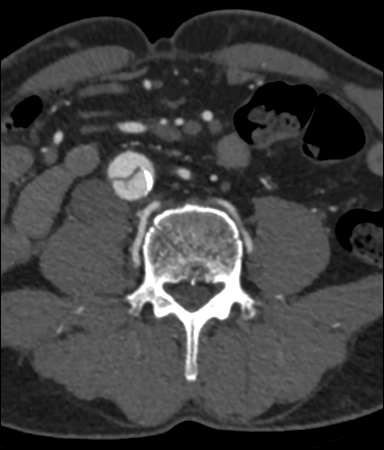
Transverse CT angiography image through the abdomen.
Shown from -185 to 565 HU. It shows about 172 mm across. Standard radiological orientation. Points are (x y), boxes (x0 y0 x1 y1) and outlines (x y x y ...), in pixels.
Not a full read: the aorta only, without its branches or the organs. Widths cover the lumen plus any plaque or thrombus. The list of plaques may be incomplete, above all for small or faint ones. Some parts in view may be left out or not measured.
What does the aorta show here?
Abdominal aorta (110 153 152 198): dissected, with a true and a false lumen, 21 x 19 mm. True lumen: (136 188), along the posterior wall, near 340 HU. False lumen: (124 165), along the anterior wall, about 350 HU. Wall calcification: (148 177), along the left wall.